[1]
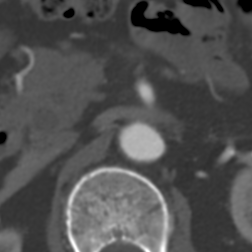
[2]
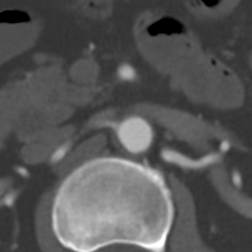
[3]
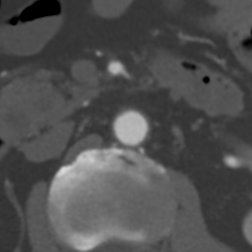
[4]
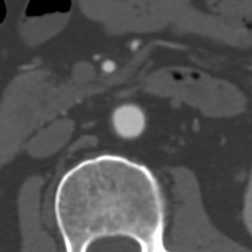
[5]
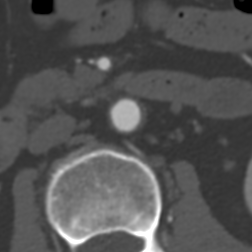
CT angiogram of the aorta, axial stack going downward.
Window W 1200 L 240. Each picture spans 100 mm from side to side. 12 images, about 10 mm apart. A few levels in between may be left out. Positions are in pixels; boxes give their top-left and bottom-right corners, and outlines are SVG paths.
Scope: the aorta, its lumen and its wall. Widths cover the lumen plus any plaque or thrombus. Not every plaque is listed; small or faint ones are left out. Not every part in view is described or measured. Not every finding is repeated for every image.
Image 5. Abdominal aorta outline M121 100H132L144 111V120L136 128L119 129L112 122V107Z: single lumen, without aneurysm or stenosis, diameter about 13 mm.
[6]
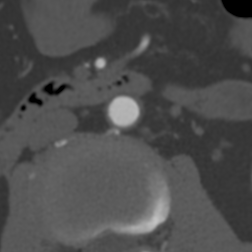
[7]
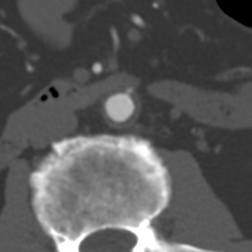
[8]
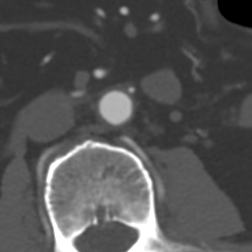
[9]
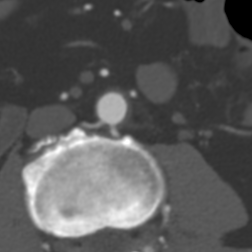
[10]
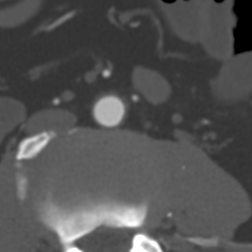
Image 8. Abdominal aorta outline M110 91H121L130 100V116L115 126H108L97 119L99 103Z: not aneurysmal, dissected or narrowed, 15 x 13 mm.
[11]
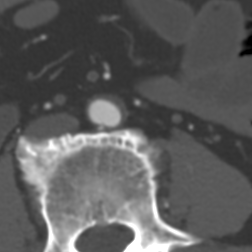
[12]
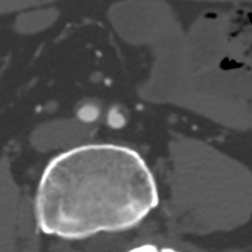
Image 12. Left iliac artery (x=115, y=122): no dissection or stenosis seen.
Conclusion:
No aneurysm, dissection or stenosis on these images.